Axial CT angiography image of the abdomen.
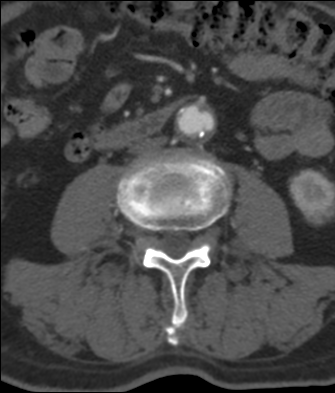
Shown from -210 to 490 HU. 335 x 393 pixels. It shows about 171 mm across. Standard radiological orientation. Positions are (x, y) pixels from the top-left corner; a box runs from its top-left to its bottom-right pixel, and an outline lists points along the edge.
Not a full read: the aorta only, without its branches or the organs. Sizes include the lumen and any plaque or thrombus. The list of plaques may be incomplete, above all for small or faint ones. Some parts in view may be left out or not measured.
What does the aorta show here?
Abdominal aorta (176, 102)-(216, 143): not aneurysmal, dissected or narrowed, diameter about 21 mm. Contrast-filled lumen: outline (190, 106) (195, 106) (201, 113) (206, 111) (211, 115) (213, 125) (210, 129) (187, 134) (179, 128) (178, 118), near 280 HU. Non-calcified plaque or thrombus: outline (212, 128) (215, 129) (214, 134) (202, 143) (188, 142) (177, 131) (179, 129) (187, 135) (195, 134) (202, 139) (206, 135) (206, 131), on the posterior side; outline (195, 102) (207, 103) (215, 111) (216, 119) (214, 120) (206, 110) (201, 112) (194, 105), on the left anterior side. Wall calcification: (201, 134), along the left posterior wall.